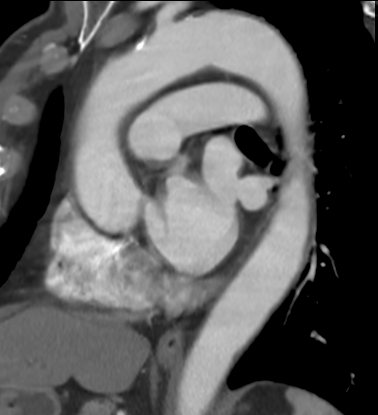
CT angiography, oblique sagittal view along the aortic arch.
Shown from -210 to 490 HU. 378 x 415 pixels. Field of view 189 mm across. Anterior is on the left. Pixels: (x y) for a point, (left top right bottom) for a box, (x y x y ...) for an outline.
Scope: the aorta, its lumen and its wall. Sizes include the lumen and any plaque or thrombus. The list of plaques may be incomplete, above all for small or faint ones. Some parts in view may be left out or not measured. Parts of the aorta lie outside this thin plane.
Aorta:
Aorta from the ascending part to the descending thoracic part outline (211 13 254 20 280 40 298 75 294 122 287 120 282 105 252 76 203 64 152 89 118 118 114 143 132 181 78 181 76 158 89 124 89 98 101 73 167 25 165 20 171 15 171 23 181 23): not aneurysmal, dissected or narrowed, greatest width here about 26 mm. Wall calcification: (140 46).
Aorta from the descending thoracic part to the diaphragm outline (285 132 314 133 316 214 310 246 294 283 286 285 264 312 259 324 230 356 200 413 183 414 179 403 181 388 193 351 216 306 248 264 257 246 257 233 263 231 264 216 275 196 275 133): single lumen, without aneurysm or stenosis, only partly in this plane. Patent lumen: outline (296 179 304 188 306 200 306 231 296 271 280 296 264 312 259 324 230 356 200 413 183 414 179 403 181 388 204 328 218 303 270 233 279 212 286 208 286 189). Non-calcified plaque or thrombus: outline (276 133 314 134 316 214 310 246 299 270 297 265 307 231 307 200 300 177 285 188 285 207 274 218 265 239 257 243 257 234 263 231 264 216 275 196); (292 280).
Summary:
No aneurysm, dissection or stenosis here. Atherosclerosis, with calcified plaque and non-calcified plaque or thrombus.